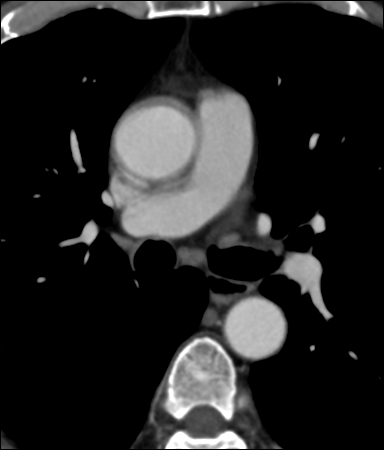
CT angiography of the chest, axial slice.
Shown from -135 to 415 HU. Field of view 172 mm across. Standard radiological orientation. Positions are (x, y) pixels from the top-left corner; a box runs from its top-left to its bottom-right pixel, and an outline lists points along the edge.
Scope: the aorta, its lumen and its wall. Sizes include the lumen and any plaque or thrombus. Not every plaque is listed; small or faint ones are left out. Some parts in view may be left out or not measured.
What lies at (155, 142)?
Patent lumen of the ascending aorta.
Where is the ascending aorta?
Outline (150, 105) (178, 107) (200, 129) (200, 138) (195, 154) (174, 176) (141, 183) (122, 170) (114, 147) (114, 135) (119, 124) (129, 113).
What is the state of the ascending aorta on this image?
Slightly wide (borderline), with no dissection or stenosis.
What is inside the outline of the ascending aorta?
Patent lumen: near 250 HU.
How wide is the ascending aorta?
39 x 34 mm.
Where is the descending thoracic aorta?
Outline (249, 297) (258, 297) (272, 303) (284, 320) (284, 336) (279, 346) (260, 357) (243, 356) (230, 344) (225, 335) (225, 321) (230, 310) (238, 302).
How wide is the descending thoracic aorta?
Diameter about 27 mm.
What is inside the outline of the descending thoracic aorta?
Patent lumen: about 270 HU.
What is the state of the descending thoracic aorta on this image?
Single lumen, without aneurysm or stenosis.